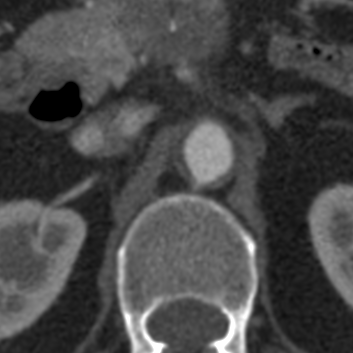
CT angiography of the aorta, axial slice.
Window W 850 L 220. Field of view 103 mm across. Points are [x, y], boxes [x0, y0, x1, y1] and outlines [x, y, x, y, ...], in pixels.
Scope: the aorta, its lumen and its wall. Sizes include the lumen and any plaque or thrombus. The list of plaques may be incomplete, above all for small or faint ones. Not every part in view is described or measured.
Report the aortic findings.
Aorta [185, 123, 230, 182]: unremarkable, about 13 mm wide, cut at a slant. Lumen: about 330 HU.